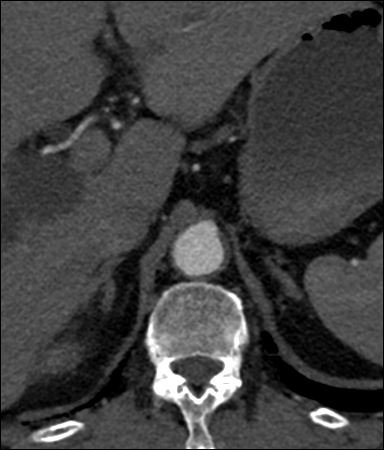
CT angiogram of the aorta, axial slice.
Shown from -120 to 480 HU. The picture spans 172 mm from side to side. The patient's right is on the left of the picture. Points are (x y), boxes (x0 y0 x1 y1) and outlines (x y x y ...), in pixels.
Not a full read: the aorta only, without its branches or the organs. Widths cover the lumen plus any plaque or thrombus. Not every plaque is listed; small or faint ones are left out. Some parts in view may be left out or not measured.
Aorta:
Aorta (176 230 228 273): single lumen, without aneurysm or stenosis, short axis about 20 mm (oblique cut). Non-calcified wall material: outline (216 233 222 234 228 243 228 260 223 267 219 267 224 253), along the left wall, about 40 HU.
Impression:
No aneurysm, dissection or stenosis here. Atherosclerosis, with non-calcified plaque or thrombus.